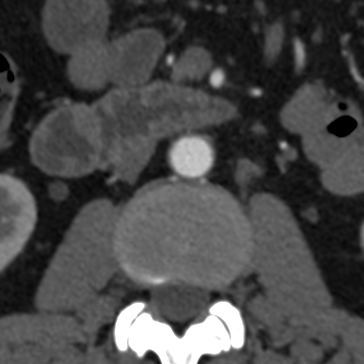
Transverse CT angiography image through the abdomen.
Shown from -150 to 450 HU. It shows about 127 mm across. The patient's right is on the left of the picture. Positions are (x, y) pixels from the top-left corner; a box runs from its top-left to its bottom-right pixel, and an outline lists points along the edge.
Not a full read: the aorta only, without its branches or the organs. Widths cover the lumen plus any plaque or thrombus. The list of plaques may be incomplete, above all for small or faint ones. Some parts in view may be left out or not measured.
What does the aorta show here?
Abdominal aorta: (171, 138)-(210, 175)
- finding: unremarkable
- size: 14 x 13 mm